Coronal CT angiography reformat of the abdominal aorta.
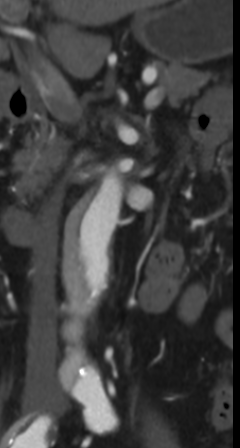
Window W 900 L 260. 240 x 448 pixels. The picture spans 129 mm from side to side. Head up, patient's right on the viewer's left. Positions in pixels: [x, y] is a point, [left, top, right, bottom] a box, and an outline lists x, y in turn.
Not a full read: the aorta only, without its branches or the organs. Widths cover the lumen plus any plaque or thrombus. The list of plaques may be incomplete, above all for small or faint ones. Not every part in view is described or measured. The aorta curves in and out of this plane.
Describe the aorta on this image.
Abdominal aorta outline [114, 159, 130, 159, 133, 169, 117, 173, 126, 192, 111, 233, 114, 243, 106, 250, 108, 286, 79, 319, 78, 338, 69, 339, 65, 325, 73, 320, 68, 310, 75, 303, 69, 296, 85, 294, 66, 292, 65, 221, 81, 194, 107, 174, 95, 170]: dissected, though this cut is not the best view of it, cut off-center by this plane. True lumen: outline [122, 159, 129, 159, 131, 168, 117, 173, 122, 190, 106, 250, 107, 287, 95, 293, 95, 304, 84, 303, 91, 309, 79, 318, 76, 300, 86, 294, 77, 290, 76, 280, 83, 277, 75, 276, 71, 240, 80, 236, 81, 219, 106, 169], about 440 HU. False lumen: outline [83, 193, 86, 195, 76, 213, 74, 233, 70, 240, 76, 291, 67, 292, 65, 288, 66, 277, 63, 275, 66, 257, 64, 226, 71, 216, 72, 208, 76, 204, 75, 201, 79, 200]; outline [74, 319, 80, 326, 81, 332, 77, 339, 69, 339, 65, 334, 65, 326]; [73, 299]. Non-calcified plaque or thrombus: [113, 164], about 90 HU.
Abdominal aorta outline [66, 349, 81, 349, 84, 352, 84, 357, 99, 375, 96, 380, 100, 382, 99, 388, 103, 399, 75, 399, 70, 390, 65, 390, 61, 383, 60, 370, 68, 355]: dissected, though this cut is not the best view of it, cut off-center by this plane. True lumen: [84, 388]. False lumen: [62, 377]; [72, 351]. Wall calcification: [81, 371].